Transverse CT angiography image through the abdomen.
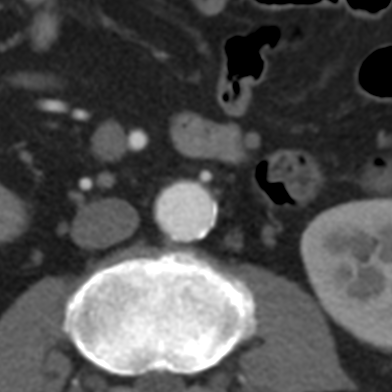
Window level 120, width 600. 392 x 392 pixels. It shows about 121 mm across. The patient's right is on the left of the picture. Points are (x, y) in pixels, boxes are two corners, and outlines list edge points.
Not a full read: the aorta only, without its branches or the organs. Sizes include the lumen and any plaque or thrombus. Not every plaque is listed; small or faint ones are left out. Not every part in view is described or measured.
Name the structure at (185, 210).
Contrast-filled lumen of the abdominal aorta.
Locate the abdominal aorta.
(157, 184)-(215, 240).
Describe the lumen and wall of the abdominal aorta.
Contrast-filled lumen: about 270 HU. Wall calcification: (202, 233), on the left posterior side.
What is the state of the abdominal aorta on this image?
Not aneurysmal, dissected or narrowed.
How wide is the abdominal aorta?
18 x 17 mm.